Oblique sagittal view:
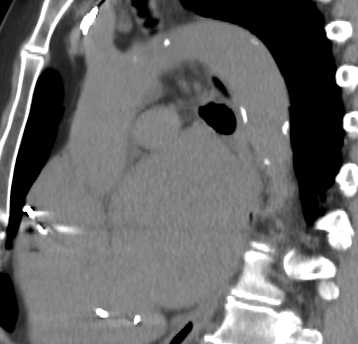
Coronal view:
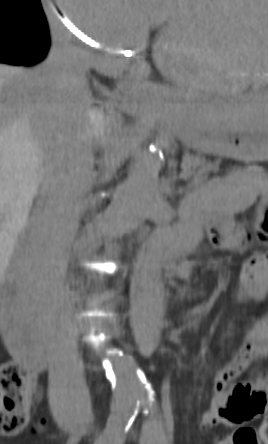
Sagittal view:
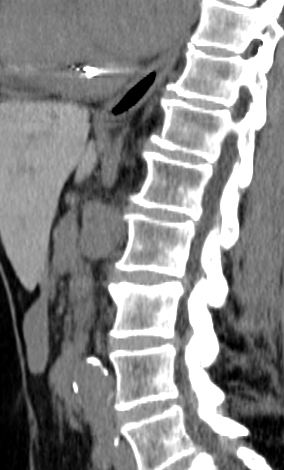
CT of the aorta, lengthwise reformats of the chest and abdomen.
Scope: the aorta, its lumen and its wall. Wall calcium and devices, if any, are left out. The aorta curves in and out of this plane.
Impression:
No intravenous contrast. The aortic blood measures about 40 HU. No aortic aneurysm.